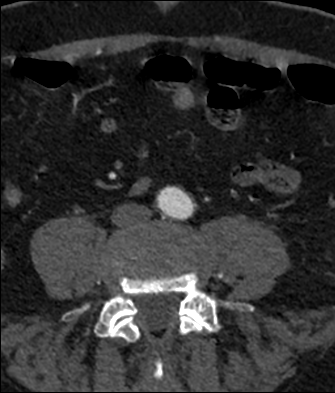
Transverse CT angiogram image through the abdomen.
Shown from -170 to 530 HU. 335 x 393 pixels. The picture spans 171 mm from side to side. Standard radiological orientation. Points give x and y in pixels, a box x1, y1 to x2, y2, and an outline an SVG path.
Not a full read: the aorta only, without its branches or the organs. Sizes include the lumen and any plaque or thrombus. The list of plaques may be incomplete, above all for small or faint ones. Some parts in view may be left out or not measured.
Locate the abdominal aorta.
x1=159 y1=187 x2=192 y2=218.
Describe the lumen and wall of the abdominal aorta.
Contrast-filled lumen: near 320 HU.
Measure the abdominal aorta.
About 14 mm wide, cut at a slant.
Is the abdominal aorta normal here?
Single lumen, without aneurysm or stenosis.